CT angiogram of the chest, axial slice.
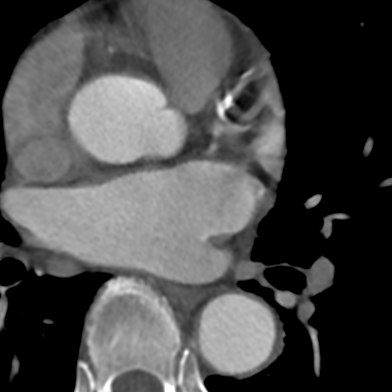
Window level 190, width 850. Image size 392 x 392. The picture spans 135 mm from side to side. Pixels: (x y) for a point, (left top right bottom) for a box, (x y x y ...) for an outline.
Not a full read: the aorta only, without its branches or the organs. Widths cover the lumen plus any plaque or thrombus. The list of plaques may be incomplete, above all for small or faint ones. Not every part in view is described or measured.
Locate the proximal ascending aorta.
Outline (104 74 142 78 154 82 162 90 168 104 185 123 181 145 171 155 142 155 126 163 109 163 91 155 73 139 68 122 70 104 86 84).
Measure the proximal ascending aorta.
Short axis about 30 mm (oblique cut).
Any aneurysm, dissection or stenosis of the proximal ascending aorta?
No dissection or stenosis seen; the true width is hard to judge on this cut.
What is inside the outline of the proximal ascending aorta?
Lumen: near 370 HU.
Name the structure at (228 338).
Lumen of the descending thoracic aorta.
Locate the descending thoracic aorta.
Outline (223 294 243 294 265 306 273 316 275 339 271 351 251 371 224 373 200 351 198 329 202 312).
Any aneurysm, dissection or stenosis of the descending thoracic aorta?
Single lumen, without aneurysm or stenosis.
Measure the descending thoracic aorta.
About 27 mm across.
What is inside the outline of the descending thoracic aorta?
Lumen: about 350 HU.